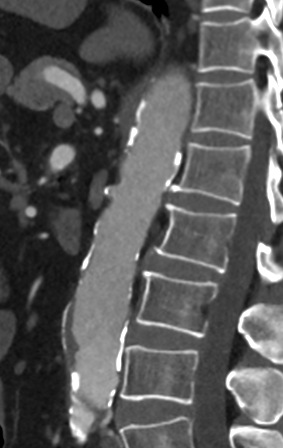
CT angiography of the abdomen, sagittal view.
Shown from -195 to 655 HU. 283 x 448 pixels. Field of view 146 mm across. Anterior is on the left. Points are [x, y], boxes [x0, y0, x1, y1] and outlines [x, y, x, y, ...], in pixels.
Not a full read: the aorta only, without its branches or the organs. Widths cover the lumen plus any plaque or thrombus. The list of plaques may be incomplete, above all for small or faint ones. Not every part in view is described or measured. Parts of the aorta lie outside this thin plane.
FINDINGS
Aorta from the diaphragm to the abdominal part outline [173, 74, 184, 77, 191, 96, 180, 164, 138, 251, 111, 406, 94, 426, 78, 426, 68, 414, 70, 376, 65, 375, 72, 366, 63, 352, 64, 310, 77, 292, 95, 223, 112, 202, 103, 188, 121, 181, 137, 106, 154, 79]: dissected, though this cut is not the best view of it, greatest width here about 33 mm. True lumen: [84, 420], near 370 HU. False lumen: [80, 407]; [103, 296]. Non-calcified wall material: [72, 345]. Calcified plaque: [74, 376]; [85, 263]; [112, 393]; [118, 363]; [134, 131]; [177, 160].
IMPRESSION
Dissection of the aorta is only partly shown here. Aortic wall calcification.